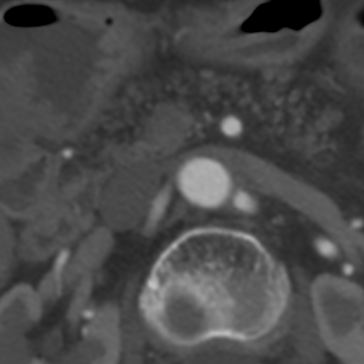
Axial CT angiography image of the abdomen.
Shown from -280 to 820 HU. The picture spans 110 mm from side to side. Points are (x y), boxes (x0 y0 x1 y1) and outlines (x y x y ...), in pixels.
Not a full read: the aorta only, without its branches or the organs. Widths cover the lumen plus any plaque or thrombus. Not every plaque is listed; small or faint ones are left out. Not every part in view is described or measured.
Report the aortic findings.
Abdominal aorta: outline (196 156 219 161 228 170 232 195 219 206 191 204 177 185 180 168)
- finding: single lumen, without aneurysm or stenosis
- size: short axis about 15 mm (oblique cut)
- contrast-filled lumen: near 450 HU